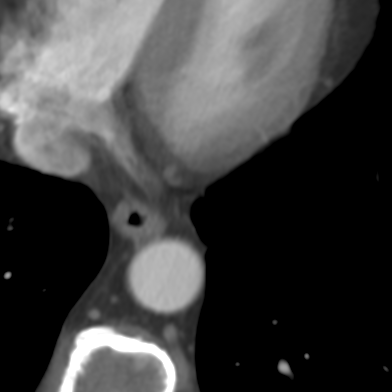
Axial CT angiogram image of the chest.
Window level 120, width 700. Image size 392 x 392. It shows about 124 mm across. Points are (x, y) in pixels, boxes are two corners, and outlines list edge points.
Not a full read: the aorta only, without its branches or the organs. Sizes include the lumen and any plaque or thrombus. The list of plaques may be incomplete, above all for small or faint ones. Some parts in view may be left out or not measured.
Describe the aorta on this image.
Descending thoracic aorta (133, 244)-(196, 309): unremarkable, diameter about 21 mm. Contrast-filled lumen: about 260 HU.